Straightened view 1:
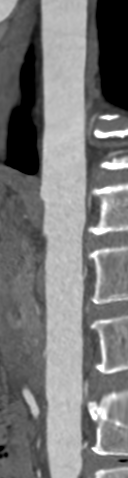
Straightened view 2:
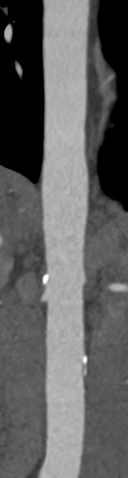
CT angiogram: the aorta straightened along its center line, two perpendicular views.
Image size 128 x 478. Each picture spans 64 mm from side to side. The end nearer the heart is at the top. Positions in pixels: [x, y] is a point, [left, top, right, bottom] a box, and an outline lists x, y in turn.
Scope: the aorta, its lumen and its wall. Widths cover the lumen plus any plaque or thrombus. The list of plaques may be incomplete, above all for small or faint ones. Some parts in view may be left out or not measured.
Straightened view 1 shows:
Aorta from the descending thoracic part to the abdominal part [40, 0, 86, 477]: no aneurysm, dissection or stenosis, greatest width here about 22 mm.
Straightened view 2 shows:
Aorta from the descending thoracic part to the abdominal part [38, 0, 87, 477]: no aneurysm, dissection or stenosis, up to about 22 mm wide on this picture. Wall calcification: [45, 278].
Impression:
No aneurysm, dissection or stenosis here. Atherosclerosis, with aortic wall calcification.